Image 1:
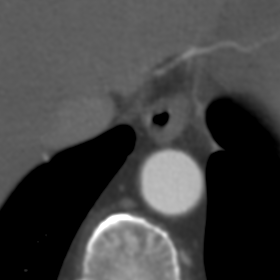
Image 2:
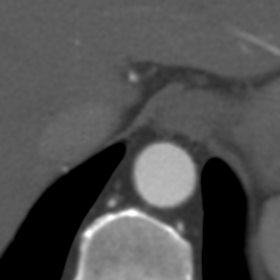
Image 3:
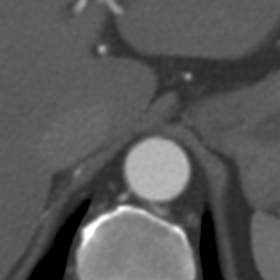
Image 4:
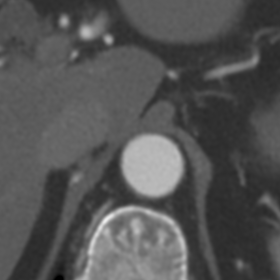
Axial CT angiogram series of the aorta from top to bottom.
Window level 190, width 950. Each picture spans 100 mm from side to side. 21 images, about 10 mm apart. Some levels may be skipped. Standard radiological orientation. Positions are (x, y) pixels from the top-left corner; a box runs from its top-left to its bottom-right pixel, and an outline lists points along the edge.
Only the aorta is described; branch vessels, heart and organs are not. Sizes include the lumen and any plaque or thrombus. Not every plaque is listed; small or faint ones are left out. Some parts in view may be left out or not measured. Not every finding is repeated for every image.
Image 4. Aorta (121, 133)-(182, 196): no aneurysm, dissection or stenosis, 23 x 22 mm.
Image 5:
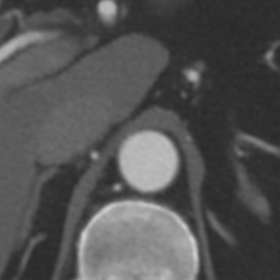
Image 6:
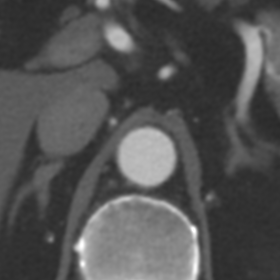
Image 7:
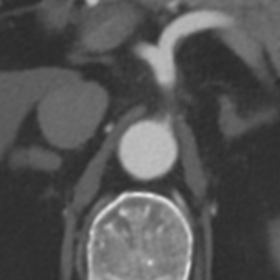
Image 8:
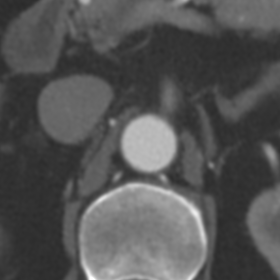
Image 5. Aorta (119, 130)-(178, 191): not aneurysmal, dissected or narrowed, 22 x 21 mm.
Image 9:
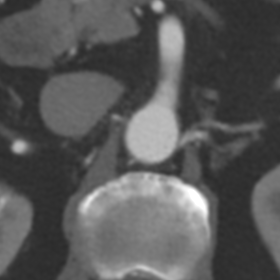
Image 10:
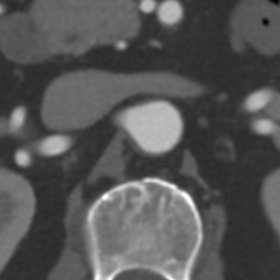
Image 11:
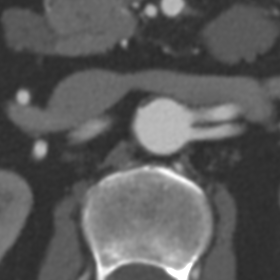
Image 11. Abdominal aorta (129, 94)-(195, 153): single lumen, without aneurysm or stenosis, measuring 24 by 20 mm.
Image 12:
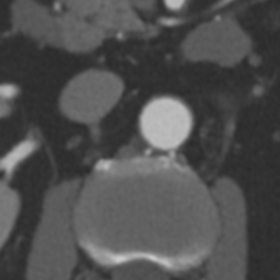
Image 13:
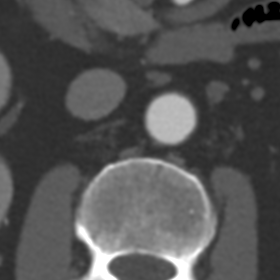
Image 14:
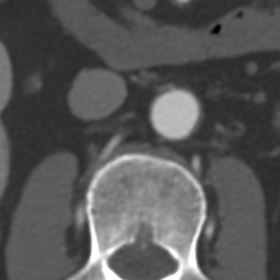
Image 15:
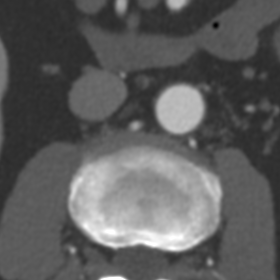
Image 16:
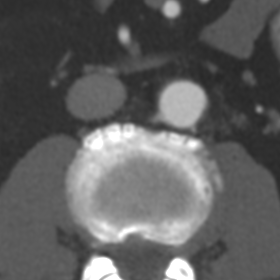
Image 14. Abdominal aorta (151, 88)-(199, 138): single lumen, without aneurysm or stenosis, 18 x 17 mm.
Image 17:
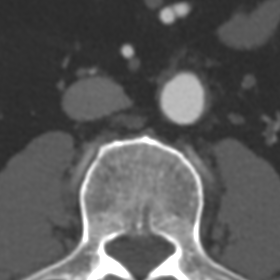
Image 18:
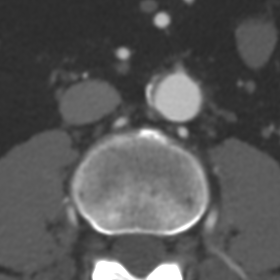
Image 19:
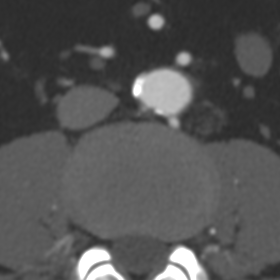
Image 19. Abdominal aorta (131, 66)-(192, 117): no aneurysm, dissection or stenosis, measuring 22 by 18 mm. Lumen: (167, 91). Wall calcification: (136, 90), on the right side.
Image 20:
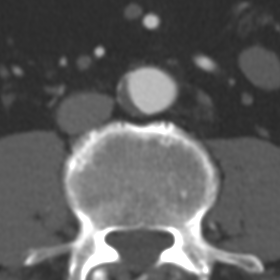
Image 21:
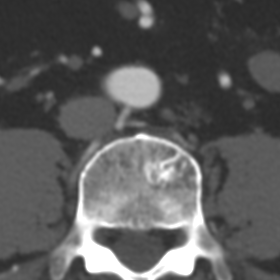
Image 21. Abdominal aorta (106, 66)-(160, 108): not aneurysmal, dissected or narrowed, short axis about 15 mm (oblique cut).
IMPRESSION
No aneurysm, dissection or stenosis on these images. Atherosclerosis, with calcified and non-calcified wall material.